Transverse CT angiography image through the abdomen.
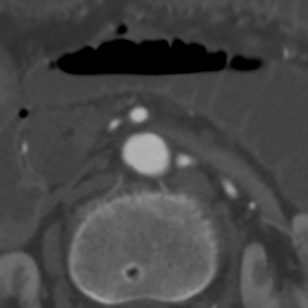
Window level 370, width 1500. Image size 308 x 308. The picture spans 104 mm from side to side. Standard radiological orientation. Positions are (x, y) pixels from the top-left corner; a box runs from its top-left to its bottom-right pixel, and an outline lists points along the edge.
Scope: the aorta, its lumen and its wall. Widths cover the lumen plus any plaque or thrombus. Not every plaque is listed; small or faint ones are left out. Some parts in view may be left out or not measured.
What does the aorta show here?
Abdominal aorta: outline (140, 133) (159, 135) (169, 151) (169, 163) (160, 174) (141, 174) (122, 157) (124, 143)
- finding: single lumen, without aneurysm or stenosis
- size: 17 x 14 mm